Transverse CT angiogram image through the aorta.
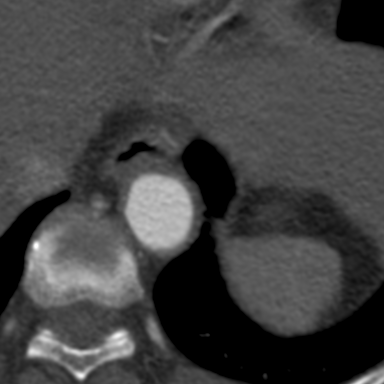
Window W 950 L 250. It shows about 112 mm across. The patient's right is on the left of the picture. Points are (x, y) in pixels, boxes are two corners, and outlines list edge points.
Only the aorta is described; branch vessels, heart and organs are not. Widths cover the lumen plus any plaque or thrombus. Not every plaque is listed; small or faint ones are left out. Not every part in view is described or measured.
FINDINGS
Aorta (121, 168)-(200, 254): single lumen, without aneurysm or stenosis, measuring 26 by 23 mm. Lumen: outline (142, 175) (172, 177) (189, 194) (189, 231) (172, 248) (154, 250) (144, 245) (126, 218) (130, 187), near 450 HU. Non-calcified wall material: outline (187, 183) (200, 203) (200, 224) (192, 239) (187, 236) (192, 222) (192, 201) (184, 186), on the left side, near 50 HU.
IMPRESSION
No aneurysm, dissection or stenosis here. Atherosclerosis, with non-calcified plaque or thrombus.